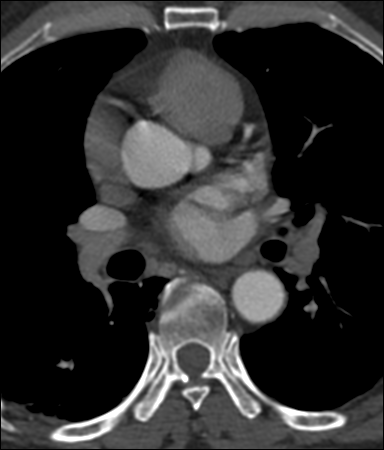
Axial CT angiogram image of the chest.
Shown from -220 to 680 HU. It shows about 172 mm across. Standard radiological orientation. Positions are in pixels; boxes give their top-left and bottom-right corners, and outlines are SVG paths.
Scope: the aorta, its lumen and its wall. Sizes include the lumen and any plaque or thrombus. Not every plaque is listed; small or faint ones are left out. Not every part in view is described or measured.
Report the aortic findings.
Descending aorta x1=234 y1=273 x2=281 y2=320: no aneurysm, dissection or stenosis, diameter about 21 mm.